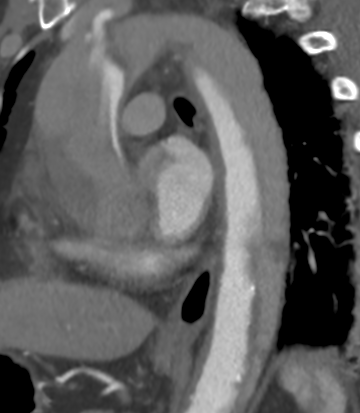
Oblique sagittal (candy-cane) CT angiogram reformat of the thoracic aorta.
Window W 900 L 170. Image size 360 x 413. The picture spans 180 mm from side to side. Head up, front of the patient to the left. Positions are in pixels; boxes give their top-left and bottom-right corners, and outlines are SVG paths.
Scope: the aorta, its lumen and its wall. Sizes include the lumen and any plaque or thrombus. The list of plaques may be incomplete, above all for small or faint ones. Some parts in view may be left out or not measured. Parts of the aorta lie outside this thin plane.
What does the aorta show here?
Aorta from the ascending part to the descending thoracic part x1=30 y1=15 x2=287 y2=412: dissection, greatest width here about 40 mm. True lumen: outline M94 20L103 21L109 61L125 72L124 93L110 135L119 142L120 156L106 136L104 100L97 88L93 84L86 91L78 88L85 53L80 42L93 41Z; outline M195 52L235 100L265 180L262 258L250 260L260 270L262 288H244L240 281L232 287L256 293L247 328L251 388L230 412H184L194 401L210 346L227 225L225 170L193 79L192 68L201 63Z. False lumen: (x=98, y=191); (x=138, y=40). Non-calcified plaque or thrombus: (x=108, y=26); (x=115, y=57); (x=256, y=306). Wall calcification: (x=252, y=288).
The ascending aorta is involved: Stanford type A.